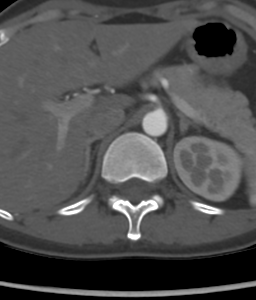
Axial CT angiography image of the aorta.
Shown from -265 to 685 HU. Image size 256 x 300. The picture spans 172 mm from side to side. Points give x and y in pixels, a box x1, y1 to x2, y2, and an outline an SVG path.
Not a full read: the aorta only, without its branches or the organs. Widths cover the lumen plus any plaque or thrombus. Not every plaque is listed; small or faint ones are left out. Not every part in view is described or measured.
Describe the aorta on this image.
Aorta x1=143 y1=108 x2=166 y2=135: unremarkable, 19 x 16 mm. Contrast-filled lumen: about 440 HU.